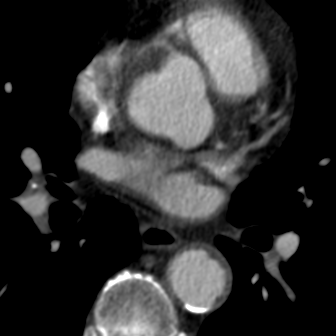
CT angiography of the chest, axial slice.
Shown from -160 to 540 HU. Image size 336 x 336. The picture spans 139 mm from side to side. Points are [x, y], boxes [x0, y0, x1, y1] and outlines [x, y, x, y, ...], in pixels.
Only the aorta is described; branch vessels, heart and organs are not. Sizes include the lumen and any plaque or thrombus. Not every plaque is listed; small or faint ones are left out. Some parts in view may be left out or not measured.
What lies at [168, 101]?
Lumen of the proximal ascending aorta.
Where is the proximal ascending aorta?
[128, 54, 210, 143].
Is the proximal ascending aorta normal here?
Borderline calibre; not dissected or narrowed.
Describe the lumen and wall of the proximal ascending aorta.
Lumen: about 300 HU.
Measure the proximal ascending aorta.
36 x 34 mm.
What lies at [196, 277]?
Lumen of the descending aorta.
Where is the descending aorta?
[169, 245, 228, 312].
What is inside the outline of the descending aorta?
Lumen: outline [190, 249, 203, 249, 224, 269, 223, 292, 208, 304, 185, 302, 172, 293, 169, 281, 170, 263, 177, 254], near 280 HU. Non-calcified plaque or thrombus: outline [205, 245, 221, 254, 226, 263, 225, 269, 218, 260, 209, 256, 203, 248], on the left anterior side. Wall calcification: [193, 309], along the posterior wall.
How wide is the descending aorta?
About 26 mm across.
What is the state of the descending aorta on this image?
Single lumen, without aneurysm or stenosis.